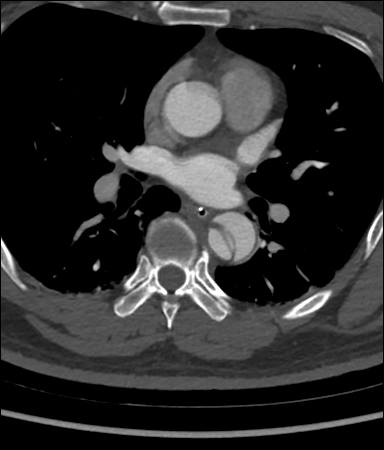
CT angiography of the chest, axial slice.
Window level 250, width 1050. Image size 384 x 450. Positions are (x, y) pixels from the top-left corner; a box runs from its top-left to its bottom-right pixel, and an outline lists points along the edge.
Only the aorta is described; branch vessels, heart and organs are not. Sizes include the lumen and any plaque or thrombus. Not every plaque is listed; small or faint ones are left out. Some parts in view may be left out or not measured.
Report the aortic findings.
Proximal ascending aorta (164, 83)-(221, 135): not aneurysmal, dissected or narrowed. Patent lumen: near 430 HU.
Descending aorta (209, 212)-(254, 260): dissection. True lumen: outline (210, 228) (221, 233) (225, 231) (230, 236) (233, 243) (230, 258) (221, 257) (210, 246), on the right posterior side, about 400 HU. False lumen: outline (226, 212) (239, 213) (247, 218) (252, 223) (254, 230) (254, 243) (251, 251) (237, 260) (234, 260) (233, 239) (224, 227) (215, 221) (216, 216), along the left anterior wall, about 400 HU.
The ascending aorta is spared here and on the rest of the scan: Stanford type B.